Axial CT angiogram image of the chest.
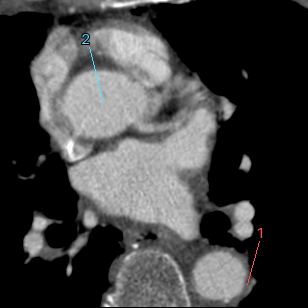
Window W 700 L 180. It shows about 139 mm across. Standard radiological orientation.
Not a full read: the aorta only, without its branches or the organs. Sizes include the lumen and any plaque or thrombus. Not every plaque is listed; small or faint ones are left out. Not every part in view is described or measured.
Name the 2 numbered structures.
1. Non-calcified plaque or thrombus in the descending thoracic aorta.
2. Patent lumen of the proximal ascending aorta.
No aneurysm, dissection or stenosis here. Atherosclerosis, with non-calcified plaque or thrombus.